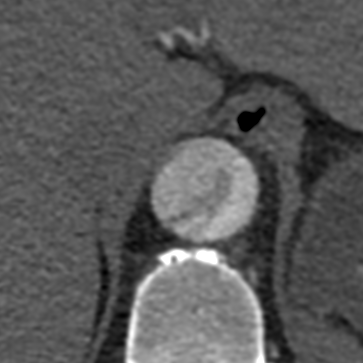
CT angiogram of the chest, axial slice.
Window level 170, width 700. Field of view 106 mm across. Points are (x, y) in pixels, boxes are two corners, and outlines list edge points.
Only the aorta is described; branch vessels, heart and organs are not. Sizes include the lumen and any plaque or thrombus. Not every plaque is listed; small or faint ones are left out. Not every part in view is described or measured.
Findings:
Descending thoracic aorta outline (199, 138) (231, 145) (250, 162) (257, 176) (250, 217) (229, 236) (212, 241) (194, 241) (178, 234) (152, 204) (156, 176) (184, 143): dissection, with two lumens, 31 x 29 mm. True lumen: (184, 225), on the right posterior side; (211, 187). False lumen: (186, 176), near 230 HU.
Summary:
Dissection of the descending thoracic aorta.